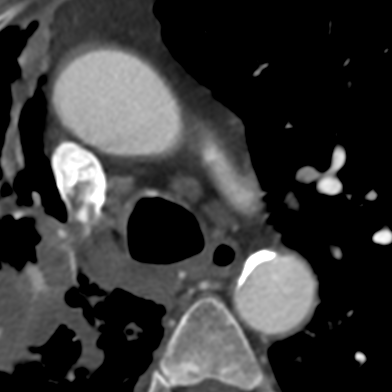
Transverse CT angiography image through the chest.
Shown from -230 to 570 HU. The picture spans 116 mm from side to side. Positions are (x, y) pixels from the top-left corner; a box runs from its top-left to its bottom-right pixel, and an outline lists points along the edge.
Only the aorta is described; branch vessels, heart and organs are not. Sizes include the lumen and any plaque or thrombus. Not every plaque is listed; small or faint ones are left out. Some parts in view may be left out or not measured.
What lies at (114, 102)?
Lumen of the ascending aorta.
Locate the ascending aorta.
(54, 51)-(180, 154).
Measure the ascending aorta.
About 29 mm wide, cut at a slant.
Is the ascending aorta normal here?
Not aneurysmal, dissected or narrowed.
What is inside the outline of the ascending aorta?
Lumen: about 330 HU.
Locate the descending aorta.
(235, 248)-(314, 333).
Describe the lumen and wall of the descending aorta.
Lumen: about 330 HU. Wall calcification: (259, 256), on the right anterior side.
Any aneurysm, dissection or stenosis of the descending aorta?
Not aneurysmal, dissected or narrowed.
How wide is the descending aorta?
Measuring 25 by 24 mm.